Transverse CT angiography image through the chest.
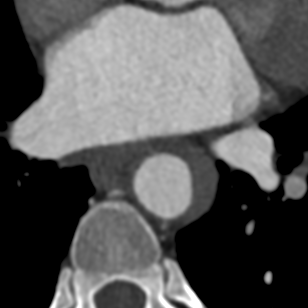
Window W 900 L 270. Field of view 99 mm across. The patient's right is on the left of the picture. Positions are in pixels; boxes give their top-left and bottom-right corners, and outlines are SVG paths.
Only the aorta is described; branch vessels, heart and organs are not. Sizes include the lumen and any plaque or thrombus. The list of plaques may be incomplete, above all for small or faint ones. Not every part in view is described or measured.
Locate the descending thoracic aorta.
x1=133 y1=142 x2=217 y2=222.
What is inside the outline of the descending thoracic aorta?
Lumen: outline M162 153L182 159L190 171V203L182 214L173 218L150 212L133 191V178L139 166L148 157Z, on the right side, 55% of the cross-section, near 420 HU. Wall thickening: outline M167 142L194 144L211 159L217 171L215 199L200 216L188 222H177L176 217L189 207L193 197L189 165L174 154L153 153Z, on the left side, about 80 HU.
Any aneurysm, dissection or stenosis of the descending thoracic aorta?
Non-enhancing thickening of the wall.
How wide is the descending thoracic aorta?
Diameter about 27 mm.